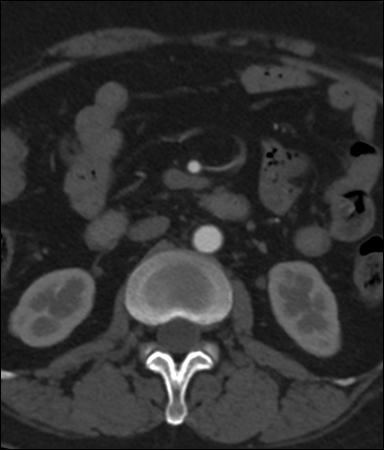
Transverse CT angiogram image through the abdomen.
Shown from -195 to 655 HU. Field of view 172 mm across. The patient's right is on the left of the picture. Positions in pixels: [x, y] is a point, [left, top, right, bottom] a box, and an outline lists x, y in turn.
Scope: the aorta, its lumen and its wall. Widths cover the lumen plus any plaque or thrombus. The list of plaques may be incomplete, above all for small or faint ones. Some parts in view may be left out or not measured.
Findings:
Abdominal aorta outline [203, 225, 212, 225, 221, 233, 221, 245, 215, 251, 199, 252, 195, 248, 194, 232]: no aneurysm, dissection or stenosis, measuring 13 by 12 mm. Contrast-filled lumen: about 340 HU.
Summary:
No aneurysm, dissection or stenosis here.